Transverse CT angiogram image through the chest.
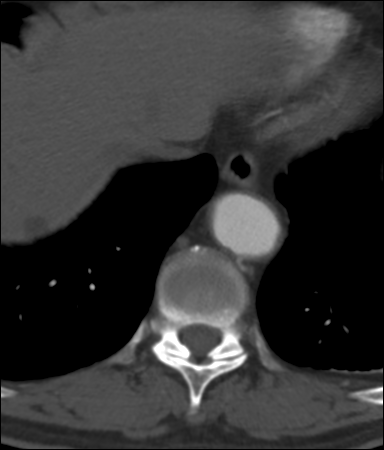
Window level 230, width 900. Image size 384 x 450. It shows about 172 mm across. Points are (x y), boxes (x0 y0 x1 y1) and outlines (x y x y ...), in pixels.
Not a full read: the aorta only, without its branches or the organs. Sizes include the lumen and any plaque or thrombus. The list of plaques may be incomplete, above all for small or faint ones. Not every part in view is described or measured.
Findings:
Descending thoracic aorta outline (228 195 246 195 262 203 273 214 278 231 272 246 266 252 240 254 218 239 215 233 216 206): no aneurysm, dissection or stenosis, about 25 mm wide, cut at a slant.
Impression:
No aneurysm, dissection or stenosis here.